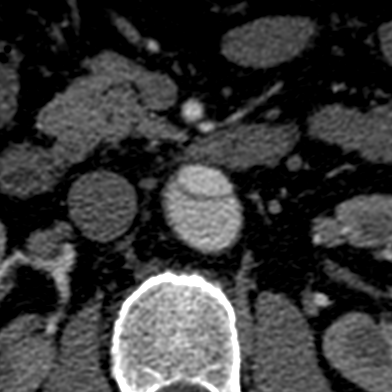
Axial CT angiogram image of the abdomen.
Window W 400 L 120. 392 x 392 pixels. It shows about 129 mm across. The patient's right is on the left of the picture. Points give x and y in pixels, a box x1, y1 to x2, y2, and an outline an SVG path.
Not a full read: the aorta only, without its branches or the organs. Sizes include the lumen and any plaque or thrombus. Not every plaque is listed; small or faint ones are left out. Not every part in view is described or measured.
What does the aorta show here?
Abdominal aorta x1=166 y1=166 x2=240 y2=250: dissected, with a true and a false lumen, measuring 29 by 23 mm. True lumen: outline M184 166L213 168L232 185V190L221 195L186 191L176 183L178 172Z, along the anterior wall. False lumen: (x=209, y=224), on the posterior side, about 150 HU.